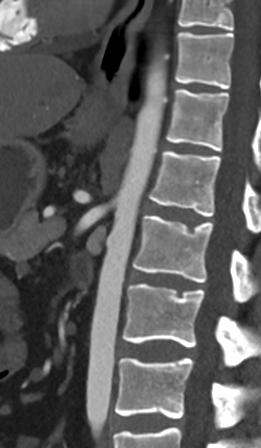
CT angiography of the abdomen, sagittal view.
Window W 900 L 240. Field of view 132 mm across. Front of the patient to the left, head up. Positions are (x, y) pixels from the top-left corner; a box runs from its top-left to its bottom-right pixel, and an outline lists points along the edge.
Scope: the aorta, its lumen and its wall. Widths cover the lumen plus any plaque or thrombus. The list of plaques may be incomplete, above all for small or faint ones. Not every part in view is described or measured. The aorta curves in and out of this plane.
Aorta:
Aorta from the diaphragm to the abdominal part outline (155, 69) (162, 71) (162, 94) (165, 97) (154, 145) (156, 151) (152, 154) (136, 206) (124, 265) (107, 411) (103, 423) (91, 423) (87, 405) (92, 326) (101, 269) (108, 252) (106, 242) (116, 220) (117, 208) (113, 201) (124, 184) (138, 118) (148, 99) (149, 78): normal, cut off-center by this plane.
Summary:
Normal aorta here.